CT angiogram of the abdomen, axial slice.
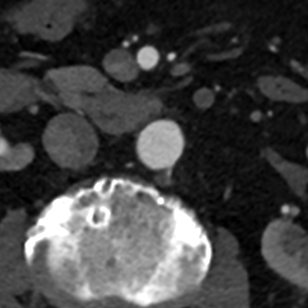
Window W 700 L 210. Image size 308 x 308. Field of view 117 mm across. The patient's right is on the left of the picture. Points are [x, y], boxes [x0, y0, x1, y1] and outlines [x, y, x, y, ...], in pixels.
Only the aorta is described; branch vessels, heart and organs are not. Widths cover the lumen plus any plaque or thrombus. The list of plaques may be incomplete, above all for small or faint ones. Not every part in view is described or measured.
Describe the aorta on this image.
Abdominal aorta: [139, 122, 181, 167]
- finding: single lumen, without aneurysm or stenosis
- size: 18 x 16 mm
- patent lumen: near 330 HU